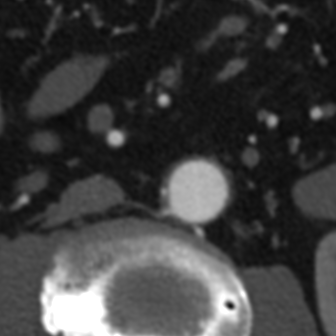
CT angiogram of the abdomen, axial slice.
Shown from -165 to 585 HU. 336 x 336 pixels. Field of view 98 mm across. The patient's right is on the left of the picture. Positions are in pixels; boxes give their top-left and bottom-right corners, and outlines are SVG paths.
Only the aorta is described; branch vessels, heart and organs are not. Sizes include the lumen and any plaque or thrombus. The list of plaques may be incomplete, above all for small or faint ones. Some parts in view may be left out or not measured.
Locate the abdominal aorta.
Outline M188 154L204 156L226 182L223 205L202 222L172 217L160 201L162 175L177 158Z.
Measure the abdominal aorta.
Measuring 20 by 19 mm.
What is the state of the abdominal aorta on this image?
Not aneurysmal, dissected or narrowed.
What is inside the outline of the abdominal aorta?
Lumen: about 360 HU. Non-calcified wall material: (x=164, y=197), on the right side; (x=166, y=177), on the right anterior side.